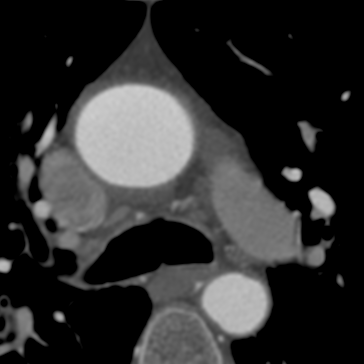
CT angiogram of the chest, axial slice.
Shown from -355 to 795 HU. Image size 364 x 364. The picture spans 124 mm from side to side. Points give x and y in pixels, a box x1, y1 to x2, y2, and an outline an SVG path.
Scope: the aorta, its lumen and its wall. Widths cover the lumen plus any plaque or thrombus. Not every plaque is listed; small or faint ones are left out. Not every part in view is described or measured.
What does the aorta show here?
Ascending aorta x1=75 y1=83 x2=194 y2=186: borderline calibre; not dissected or narrowed, diameter about 38 mm.
Descending aorta x1=201 y1=272 x2=267 y2=336: not aneurysmal, dissected or narrowed, 23 x 22 mm. Contrast-filled lumen: about 470 HU.